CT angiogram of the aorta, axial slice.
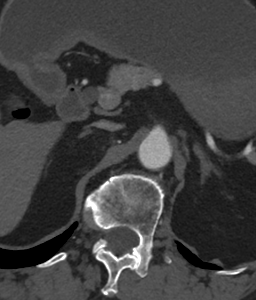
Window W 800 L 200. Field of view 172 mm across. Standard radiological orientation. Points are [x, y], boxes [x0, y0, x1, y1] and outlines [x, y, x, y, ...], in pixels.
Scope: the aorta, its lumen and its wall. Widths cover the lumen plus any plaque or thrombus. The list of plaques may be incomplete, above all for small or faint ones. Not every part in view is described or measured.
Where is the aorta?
[139, 136, 171, 168].
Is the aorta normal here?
No aneurysm, dissection or stenosis.
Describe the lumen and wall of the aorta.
Patent lumen: near 310 HU.
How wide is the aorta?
About 22 mm across.